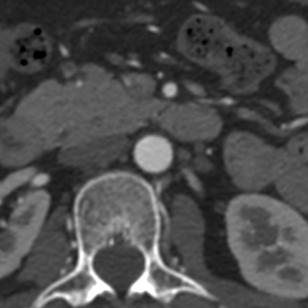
Axial CT angiography image of the abdomen.
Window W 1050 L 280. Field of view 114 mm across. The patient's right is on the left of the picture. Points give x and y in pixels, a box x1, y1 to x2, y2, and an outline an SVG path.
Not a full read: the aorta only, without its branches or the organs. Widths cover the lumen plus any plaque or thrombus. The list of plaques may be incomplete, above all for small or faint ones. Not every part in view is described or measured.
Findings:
Abdominal aorta x1=134 y1=135 x2=171 y2=172: not aneurysmal, dissected or narrowed, measuring 14 by 14 mm. Lumen: about 470 HU.
Summary:
No aneurysm, dissection or stenosis here.